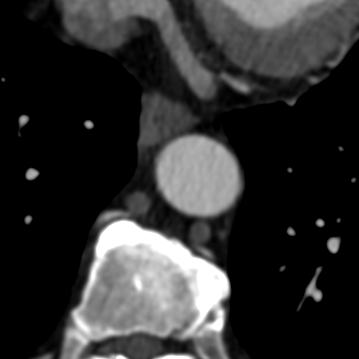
Transverse CT angiogram image through the chest.
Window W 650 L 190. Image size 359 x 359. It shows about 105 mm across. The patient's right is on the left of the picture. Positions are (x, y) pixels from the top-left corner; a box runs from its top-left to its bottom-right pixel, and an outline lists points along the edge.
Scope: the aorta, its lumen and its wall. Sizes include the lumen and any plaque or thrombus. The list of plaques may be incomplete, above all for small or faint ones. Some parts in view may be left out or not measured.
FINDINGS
Descending thoracic aorta (158, 138)-(238, 213): normal, diameter about 23 mm.
Impression:
Normal aorta here.